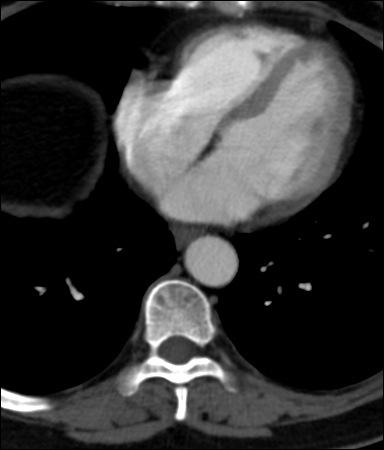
Transverse CT angiography image through the chest.
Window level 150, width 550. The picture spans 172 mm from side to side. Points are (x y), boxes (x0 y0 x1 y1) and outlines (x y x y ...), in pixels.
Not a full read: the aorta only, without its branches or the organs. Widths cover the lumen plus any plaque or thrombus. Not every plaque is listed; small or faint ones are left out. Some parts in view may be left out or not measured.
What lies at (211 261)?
Lumen of the descending aorta.
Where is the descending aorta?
Outline (199 239 221 240 233 251 234 269 227 281 209 284 201 281 191 271 188 266 188 249).
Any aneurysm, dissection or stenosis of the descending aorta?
No aneurysm, dissection or stenosis.
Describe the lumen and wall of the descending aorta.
Lumen: near 220 HU.
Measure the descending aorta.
About 21 mm across.